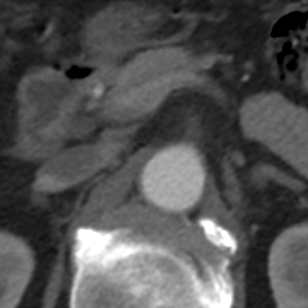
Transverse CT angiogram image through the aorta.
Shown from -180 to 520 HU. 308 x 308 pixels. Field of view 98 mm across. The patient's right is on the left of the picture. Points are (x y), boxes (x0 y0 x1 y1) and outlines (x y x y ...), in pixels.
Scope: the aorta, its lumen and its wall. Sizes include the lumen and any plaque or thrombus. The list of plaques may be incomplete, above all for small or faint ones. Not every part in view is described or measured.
FINDINGS
Aorta (141 149 205 213): no aneurysm, dissection or stenosis, about 21 mm across. Patent lumen: near 280 HU.
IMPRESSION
No aneurysm, dissection or stenosis here.